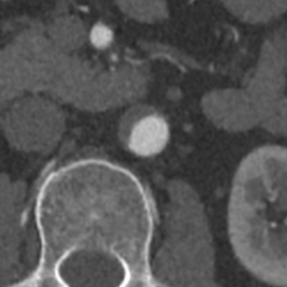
Axial CT angiogram image of the abdomen.
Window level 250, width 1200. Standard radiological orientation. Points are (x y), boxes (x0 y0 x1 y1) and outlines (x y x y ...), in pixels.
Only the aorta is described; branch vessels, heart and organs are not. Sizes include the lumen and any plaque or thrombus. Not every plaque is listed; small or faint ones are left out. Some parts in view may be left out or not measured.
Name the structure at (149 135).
True lumen of the abdominal aorta.
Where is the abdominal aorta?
(118 105 167 154).
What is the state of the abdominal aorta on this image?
Dissected, with a true and a false lumen.
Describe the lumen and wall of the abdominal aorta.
True lumen: outline (146 116 163 119 167 138 157 152 139 154 129 146 129 138 134 126), on the left posterior side. False lumen: outline (140 106 148 107 151 112 133 123 128 140 124 142 118 131 120 119 130 109), along the right anterior wall, about 60 HU.